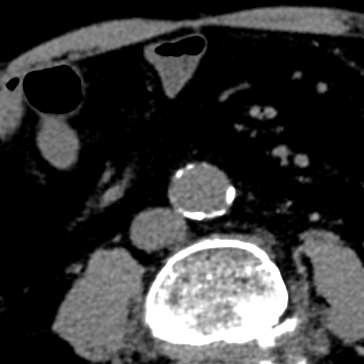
CT of the abdomen, axial slice.
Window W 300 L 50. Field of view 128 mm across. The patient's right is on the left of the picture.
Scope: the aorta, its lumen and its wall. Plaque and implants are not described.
In view: abdominal aorta near its bifurcation.
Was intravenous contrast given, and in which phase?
No intravenous contrast. Attenuation in the aorta is near 50 HU.
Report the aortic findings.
No significant aortic disease.